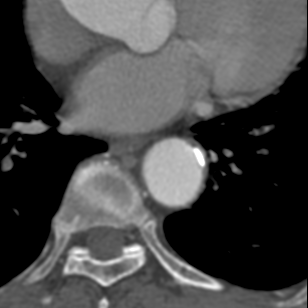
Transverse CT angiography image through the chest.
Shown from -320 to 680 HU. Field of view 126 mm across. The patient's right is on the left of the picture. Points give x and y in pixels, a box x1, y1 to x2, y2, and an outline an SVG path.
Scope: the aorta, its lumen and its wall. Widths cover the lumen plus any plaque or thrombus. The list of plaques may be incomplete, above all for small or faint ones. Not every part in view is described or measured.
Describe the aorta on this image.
Descending aorta x1=144 y1=139 x2=205 y2=205: no aneurysm, dissection or stenosis, measuring 27 by 25 mm. Lumen: about 400 HU. Calcified plaque: (x=201, y=160), along the left anterior wall.